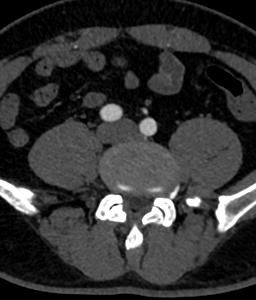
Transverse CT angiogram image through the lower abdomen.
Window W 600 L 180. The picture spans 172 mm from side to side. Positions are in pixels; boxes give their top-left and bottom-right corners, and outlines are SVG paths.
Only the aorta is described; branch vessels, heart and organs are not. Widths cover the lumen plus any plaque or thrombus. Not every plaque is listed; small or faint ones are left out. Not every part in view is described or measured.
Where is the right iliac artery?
x1=101 y1=105 x2=120 y2=120.
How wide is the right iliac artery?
About 11 mm wide, cut at a slant.
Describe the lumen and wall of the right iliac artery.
Contrast-filled lumen: about 290 HU.
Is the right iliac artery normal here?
No aneurysm, dissection or stenosis.
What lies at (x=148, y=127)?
Contrast-filled lumen of the left iliac artery.
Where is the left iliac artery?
x1=140 y1=119 x2=155 y2=134.
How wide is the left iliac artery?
11 x 11 mm.
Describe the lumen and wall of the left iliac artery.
Contrast-filled lumen: about 280 HU.
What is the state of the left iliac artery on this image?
Single lumen, without aneurysm or stenosis.